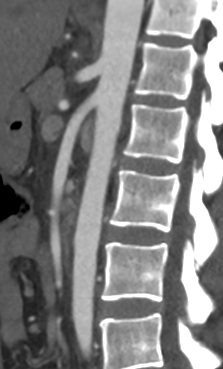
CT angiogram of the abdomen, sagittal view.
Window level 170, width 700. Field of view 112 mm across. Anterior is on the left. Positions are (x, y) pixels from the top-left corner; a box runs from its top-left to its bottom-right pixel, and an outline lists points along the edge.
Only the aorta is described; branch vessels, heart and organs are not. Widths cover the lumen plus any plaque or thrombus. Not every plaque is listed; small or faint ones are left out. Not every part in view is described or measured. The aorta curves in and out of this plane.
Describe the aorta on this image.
Aorta from the descending thoracic part to the abdominal part outline (108, 0) (143, 0) (143, 9) (104, 192) (95, 253) (91, 338) (85, 338) (77, 335) (73, 318) (74, 239) (95, 138) (97, 110) (87, 101) (100, 81) (97, 74) (85, 74) (85, 70) (91, 68) (101, 55): normal, greatest width here about 17 mm.